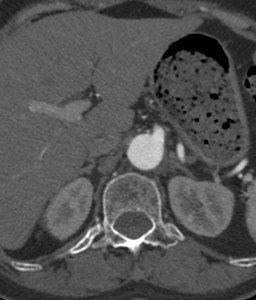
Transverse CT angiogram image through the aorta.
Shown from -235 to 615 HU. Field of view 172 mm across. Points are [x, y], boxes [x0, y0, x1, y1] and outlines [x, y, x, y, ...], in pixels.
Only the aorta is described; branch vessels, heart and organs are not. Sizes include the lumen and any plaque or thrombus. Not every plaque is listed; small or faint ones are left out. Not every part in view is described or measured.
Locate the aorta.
[128, 134, 162, 168].
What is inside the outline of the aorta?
Lumen: near 410 HU.
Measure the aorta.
25 x 23 mm.
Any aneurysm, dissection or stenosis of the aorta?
Not aneurysmal, dissected or narrowed.